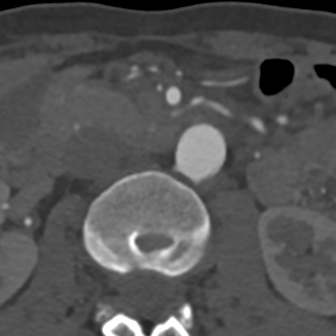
CT angiogram of the abdomen, axial slice.
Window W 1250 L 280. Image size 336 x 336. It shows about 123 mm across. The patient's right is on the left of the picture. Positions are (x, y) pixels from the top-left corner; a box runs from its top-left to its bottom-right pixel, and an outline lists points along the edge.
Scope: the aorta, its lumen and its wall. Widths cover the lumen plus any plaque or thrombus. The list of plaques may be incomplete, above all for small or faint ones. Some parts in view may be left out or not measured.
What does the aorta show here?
Abdominal aorta (178, 127)-(223, 177): no aneurysm, dissection or stenosis, 19 x 16 mm. Lumen: near 470 HU.